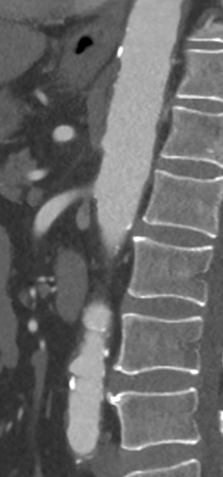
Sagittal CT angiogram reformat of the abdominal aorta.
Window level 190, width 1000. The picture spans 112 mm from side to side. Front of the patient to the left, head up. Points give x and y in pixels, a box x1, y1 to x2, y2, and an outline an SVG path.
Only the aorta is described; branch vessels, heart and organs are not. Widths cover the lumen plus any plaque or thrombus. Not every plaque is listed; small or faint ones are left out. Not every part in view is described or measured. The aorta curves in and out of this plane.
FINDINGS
Aorta from the descending thoracic part to the abdominal part outline M132 0L189 3L132 229L112 251L93 213V191L105 151L99 143L109 115L106 95L114 92L110 71Z: single lumen, without aneurysm or stenosis, up to about 27 mm wide on this picture. Non-calcified wall material: (x=107, y=105); (x=117, y=65); (x=184, y=4). Calcified plaque: (x=120, y=51); (x=128, y=227).
Abdominal aorta x1=65 y1=303 x2=112 y2=453: single lumen, without aneurysm or stenosis, greatest width here about 18 mm. Contrast-filled lumen: (x=84, y=402), near 380 HU. Non-calcified wall material: outline M82 326L86 328L85 341L81 344L79 354L70 363L68 360L77 347L78 331Z. Calcified plaque: (x=72, y=384); (x=106, y=352).
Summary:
No aneurysm, dissection or stenosis here. Atherosclerosis, with calcified plaque and non-calcified plaque or thrombus.